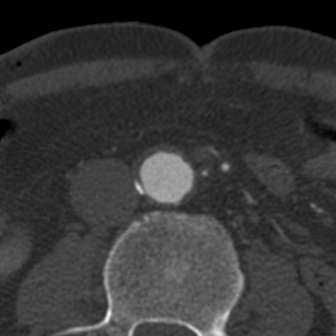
Axial CT angiography image of the abdomen.
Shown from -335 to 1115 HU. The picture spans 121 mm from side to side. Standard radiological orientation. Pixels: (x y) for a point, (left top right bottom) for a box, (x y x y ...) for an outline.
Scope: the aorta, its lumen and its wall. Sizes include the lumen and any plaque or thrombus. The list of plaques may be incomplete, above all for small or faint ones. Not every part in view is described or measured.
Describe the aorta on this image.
Abdominal aorta outline (155 153 177 155 191 169 191 187 177 203 157 201 136 189 136 176 145 161): single lumen, without aneurysm or stenosis, about 19 mm across. Calcified plaque: (138 187), on the right side.